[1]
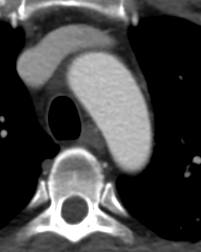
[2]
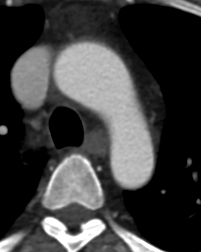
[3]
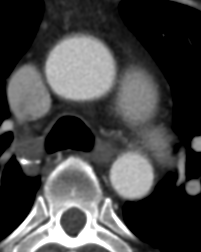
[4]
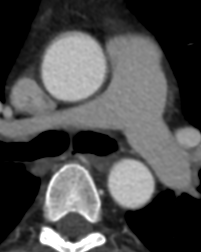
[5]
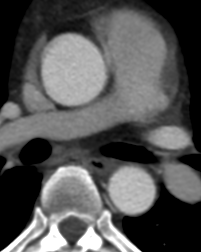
Axial CT angiogram series of the aorta from top to bottom.
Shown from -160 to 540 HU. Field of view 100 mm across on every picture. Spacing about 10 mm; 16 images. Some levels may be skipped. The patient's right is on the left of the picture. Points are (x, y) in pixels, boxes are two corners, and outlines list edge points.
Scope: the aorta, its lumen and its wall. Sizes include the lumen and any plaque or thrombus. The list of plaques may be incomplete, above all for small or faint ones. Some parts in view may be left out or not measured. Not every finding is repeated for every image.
Image 1. Aortic arch (67, 53)-(150, 169): unremarkable, seen along its length, about 28 mm in width.
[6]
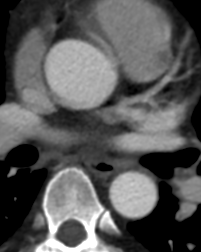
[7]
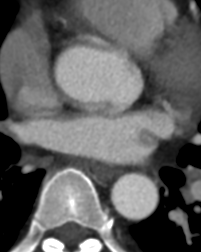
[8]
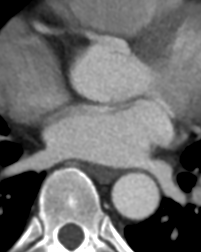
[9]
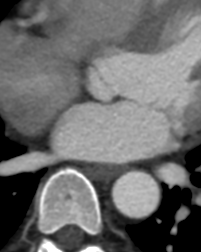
Image 6. Ascending aorta (45, 41)-(116, 108): borderline in width, below aneurysm size; no dissection or stenosis, diameter about 35 mm. Descending thoracic aorta (110, 172)-(155, 217): unremarkable, diameter about 23 mm.
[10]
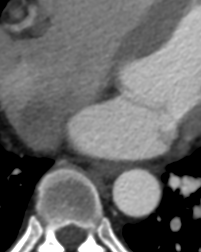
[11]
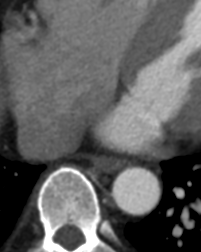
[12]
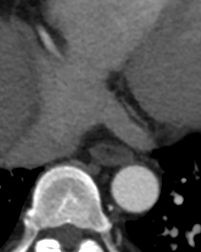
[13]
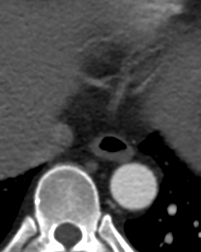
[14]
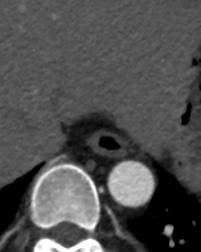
Image 14. Descending thoracic aorta (109, 162)-(152, 205): unremarkable, about 22 mm across.
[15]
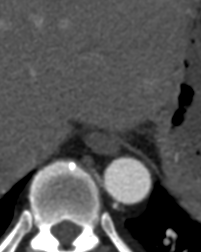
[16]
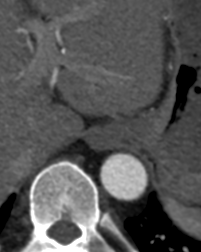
Image 16. Aorta (101, 155)-(146, 198): normal, 24 x 22 mm.
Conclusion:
Borderline calibre of the ascending aorta, seen on image 6. No dissection or stenosis on these images.